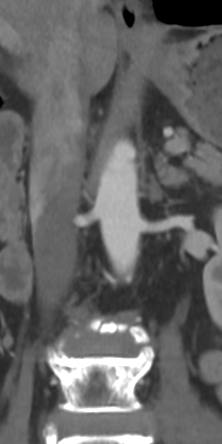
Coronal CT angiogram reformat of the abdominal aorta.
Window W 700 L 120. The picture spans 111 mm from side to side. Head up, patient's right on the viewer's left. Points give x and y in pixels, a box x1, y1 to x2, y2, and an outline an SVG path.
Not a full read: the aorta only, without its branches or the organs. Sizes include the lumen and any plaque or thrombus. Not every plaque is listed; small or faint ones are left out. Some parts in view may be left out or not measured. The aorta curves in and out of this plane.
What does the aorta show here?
Abdominal aorta x1=95 y1=142 x2=142 y2=269: not aneurysmal, dissected or narrowed, greatest width here about 20 mm.